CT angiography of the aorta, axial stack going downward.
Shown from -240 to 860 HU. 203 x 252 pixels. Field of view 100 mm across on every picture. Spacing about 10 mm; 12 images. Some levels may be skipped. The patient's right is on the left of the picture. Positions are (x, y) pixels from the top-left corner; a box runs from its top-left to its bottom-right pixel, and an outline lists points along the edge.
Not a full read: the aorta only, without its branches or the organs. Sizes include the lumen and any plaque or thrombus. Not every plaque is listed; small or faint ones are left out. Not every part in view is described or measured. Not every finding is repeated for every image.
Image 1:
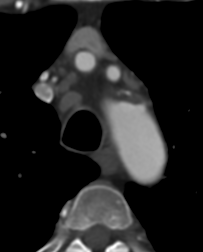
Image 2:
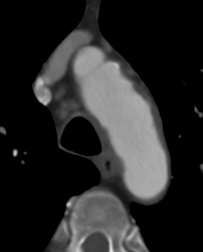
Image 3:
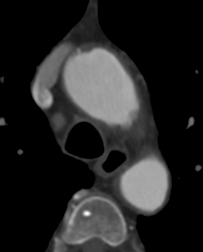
Image 1. Aortic arch (111, 104)-(163, 179): not aneurysmal, dissected or narrowed, seen along its length, about 20 mm in width.
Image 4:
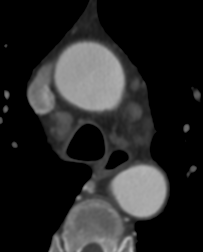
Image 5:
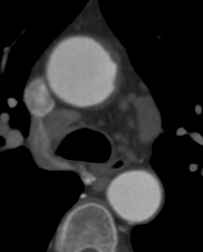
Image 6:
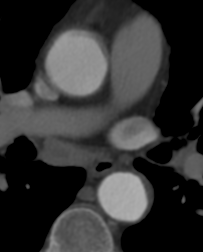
Image 4. Ascending aorta (57, 43)-(122, 109): single lumen, without aneurysm or stenosis, short axis about 30 mm (oblique cut). Descending aorta (114, 167)-(164, 215): not aneurysmal, dissected or narrowed, diameter about 25 mm.
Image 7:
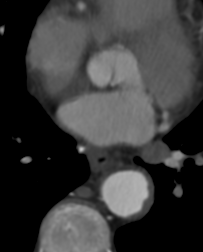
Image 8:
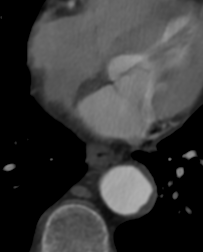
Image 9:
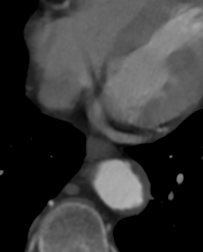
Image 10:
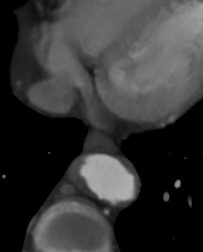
Image 9. Descending aorta (96, 161)-(140, 206): no aneurysm, dissection or stenosis, short axis about 20 mm (oblique cut).
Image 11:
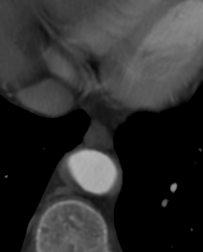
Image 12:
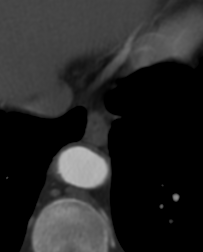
Image 12. Aorta (59, 148)-(106, 186): no aneurysm, dissection or stenosis, short axis about 18 mm (oblique cut).
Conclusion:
No aneurysm, dissection or stenosis on these images.